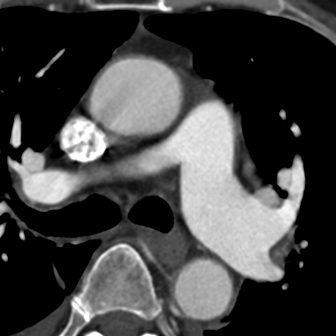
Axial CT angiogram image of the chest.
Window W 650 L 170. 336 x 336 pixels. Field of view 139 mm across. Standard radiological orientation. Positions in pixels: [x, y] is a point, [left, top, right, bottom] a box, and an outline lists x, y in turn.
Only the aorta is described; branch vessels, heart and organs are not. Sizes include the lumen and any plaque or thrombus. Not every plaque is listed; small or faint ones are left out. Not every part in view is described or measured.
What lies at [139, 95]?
Lumen of the ascending aorta.
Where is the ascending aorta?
[90, 59, 179, 133].
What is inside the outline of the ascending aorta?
Lumen: near 290 HU.
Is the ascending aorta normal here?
Single lumen, without aneurysm or stenosis.
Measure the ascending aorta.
About 34 mm across.
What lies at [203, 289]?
Lumen of the descending aorta.
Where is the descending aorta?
[175, 261, 231, 317].
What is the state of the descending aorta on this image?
No aneurysm, dissection or stenosis.
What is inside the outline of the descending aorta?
Lumen: near 280 HU.
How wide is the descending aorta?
24 x 23 mm.